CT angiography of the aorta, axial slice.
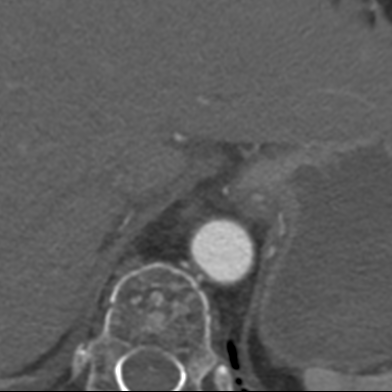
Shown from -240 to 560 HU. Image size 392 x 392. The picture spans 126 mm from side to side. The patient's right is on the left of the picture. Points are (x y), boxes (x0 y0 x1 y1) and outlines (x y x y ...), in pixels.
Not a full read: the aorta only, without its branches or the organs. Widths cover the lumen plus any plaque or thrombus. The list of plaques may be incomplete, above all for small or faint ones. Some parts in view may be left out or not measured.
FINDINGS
Aorta outline (214 221 236 225 251 244 249 265 232 280 214 278 193 255 195 236): single lumen, without aneurysm or stenosis, measuring 20 by 18 mm. Patent lumen: about 340 HU.
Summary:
No aneurysm, dissection or stenosis here.